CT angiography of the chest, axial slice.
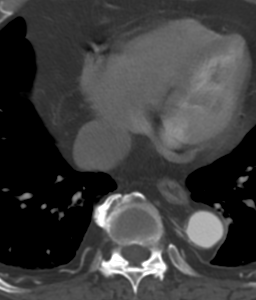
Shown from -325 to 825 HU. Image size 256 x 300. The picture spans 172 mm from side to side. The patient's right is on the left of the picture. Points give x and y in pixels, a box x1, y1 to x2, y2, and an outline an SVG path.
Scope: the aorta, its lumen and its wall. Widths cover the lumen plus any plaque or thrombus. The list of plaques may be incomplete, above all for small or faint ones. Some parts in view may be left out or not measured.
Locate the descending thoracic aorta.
Outline M200 212L211 214L221 225L220 237L208 246L198 244L193 241L188 234L190 219L196 213Z.
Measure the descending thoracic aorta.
Measuring 24 by 22 mm.
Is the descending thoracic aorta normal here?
Not aneurysmal, dissected or narrowed.
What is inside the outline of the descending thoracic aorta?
Patent lumen: about 470 HU.